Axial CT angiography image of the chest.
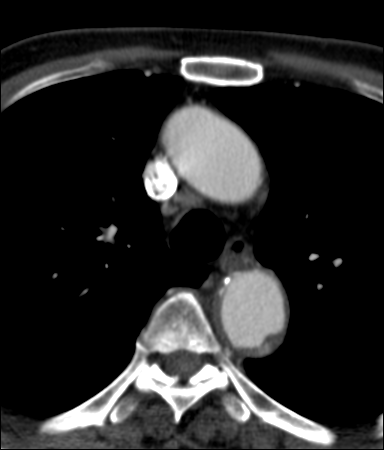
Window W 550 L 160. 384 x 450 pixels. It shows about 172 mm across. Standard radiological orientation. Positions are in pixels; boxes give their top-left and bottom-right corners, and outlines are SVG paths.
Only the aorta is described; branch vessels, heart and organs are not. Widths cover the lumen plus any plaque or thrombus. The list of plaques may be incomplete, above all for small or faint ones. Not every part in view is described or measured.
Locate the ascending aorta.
Outline M189 108H203L209 111L233 126L251 144L258 157V185L248 197L236 201L219 200L204 194L179 175L173 158L168 153L167 130L170 121L178 113Z.
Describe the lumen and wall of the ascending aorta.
Patent lumen: near 280 HU.
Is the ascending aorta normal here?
No aneurysm, dissection or stenosis.
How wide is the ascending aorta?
About 32 mm wide, cut at a slant.
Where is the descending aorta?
Outline M235 272H260L270 276L282 298V326L276 332H269L259 345L252 347H237L225 332L222 323V302L227 291L225 279Z.
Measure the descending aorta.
Short axis about 27 mm (oblique cut).
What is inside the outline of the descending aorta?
Patent lumen: near 260 HU. Wall calcification: (x=227, y=280), along the right anterior wall.
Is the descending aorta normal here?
No dissection or stenosis seen; the true width is hard to judge on this cut.